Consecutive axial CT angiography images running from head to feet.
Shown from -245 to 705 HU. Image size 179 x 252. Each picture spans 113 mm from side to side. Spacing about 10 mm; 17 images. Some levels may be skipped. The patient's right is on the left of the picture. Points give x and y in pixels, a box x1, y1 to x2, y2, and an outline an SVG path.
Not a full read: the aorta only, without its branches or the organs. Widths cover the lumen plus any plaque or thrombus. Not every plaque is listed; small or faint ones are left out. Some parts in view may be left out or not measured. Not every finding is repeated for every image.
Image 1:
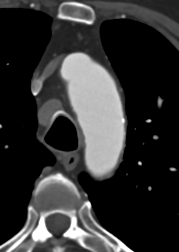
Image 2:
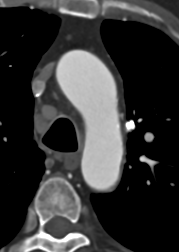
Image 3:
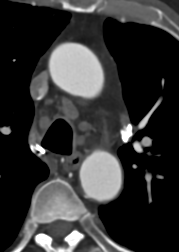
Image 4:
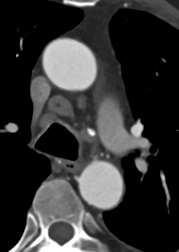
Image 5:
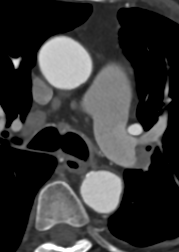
Image 4. Ascending aorta x1=43 y1=39 x2=95 y2=88: no aneurysm, dissection or stenosis, diameter about 33 mm. Descending thoracic aorta x1=79 y1=162 x2=121 y2=208: no aneurysm, dissection or stenosis, about 28 mm across.
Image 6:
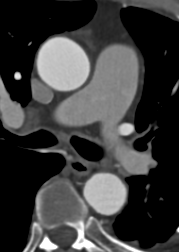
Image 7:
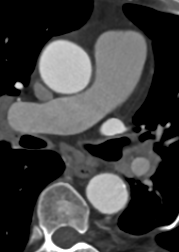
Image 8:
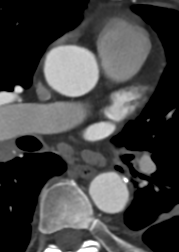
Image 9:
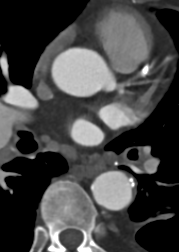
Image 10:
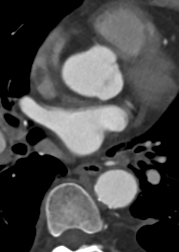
Image 10. Descending thoracic aorta x1=95 y1=170 x2=135 y2=209: single lumen, without aneurysm or stenosis, 26 x 24 mm.
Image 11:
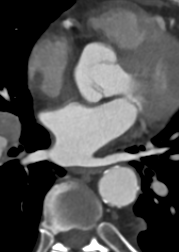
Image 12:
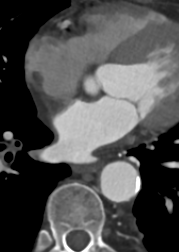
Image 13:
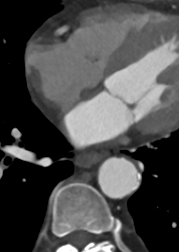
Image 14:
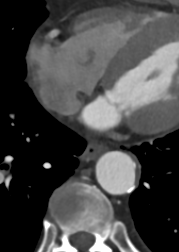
Image 12. Descending thoracic aorta x1=102 y1=162 x2=140 y2=200: single lumen, without aneurysm or stenosis, measuring 26 by 24 mm. Wall calcification: (x=138, y=183), on the left side.
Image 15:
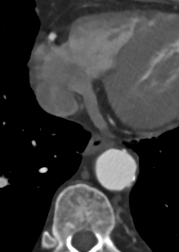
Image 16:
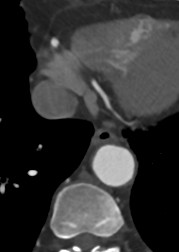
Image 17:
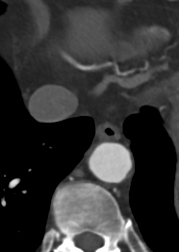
Image 17. Aorta x1=88 y1=143 x2=130 y2=181: single lumen, without aneurysm or stenosis, about 26 mm across.
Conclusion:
No aneurysm, dissection or stenosis on these images. Atherosclerosis, with calcified plaque and non-calcified plaque or thrombus.